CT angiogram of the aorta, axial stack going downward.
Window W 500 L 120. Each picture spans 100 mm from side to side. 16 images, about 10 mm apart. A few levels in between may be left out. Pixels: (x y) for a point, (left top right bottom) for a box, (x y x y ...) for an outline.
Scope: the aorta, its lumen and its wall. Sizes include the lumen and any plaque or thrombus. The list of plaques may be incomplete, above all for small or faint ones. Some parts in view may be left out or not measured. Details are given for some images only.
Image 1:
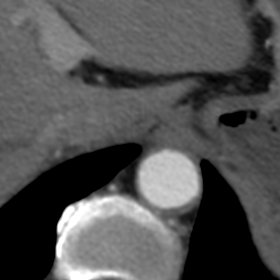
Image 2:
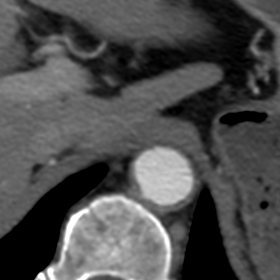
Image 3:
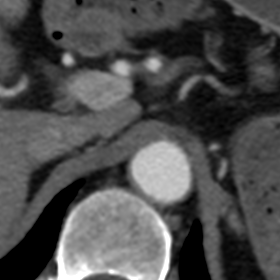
Image 3. Aorta (132 144 188 199): not aneurysmal, dissected or narrowed, diameter about 20 mm.
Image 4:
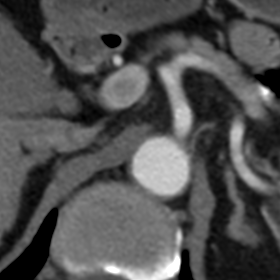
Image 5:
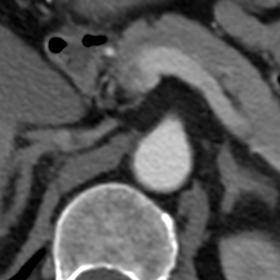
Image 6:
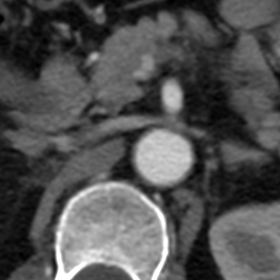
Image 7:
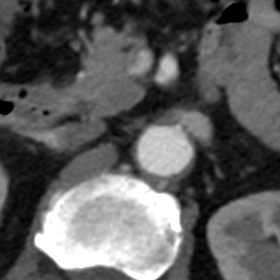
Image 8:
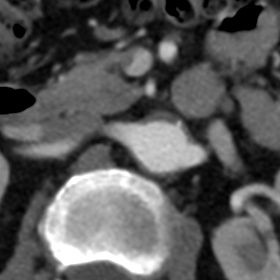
Image 4. Aorta (132 138 188 193): single lumen, without aneurysm or stenosis, about 20 mm across.
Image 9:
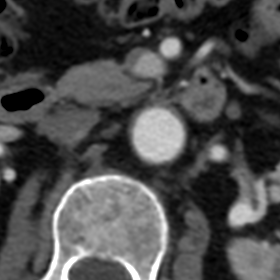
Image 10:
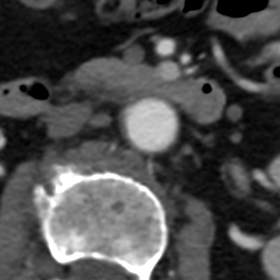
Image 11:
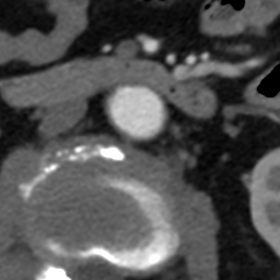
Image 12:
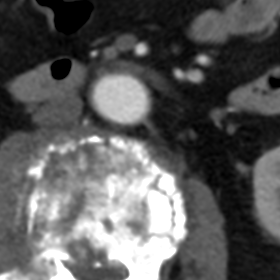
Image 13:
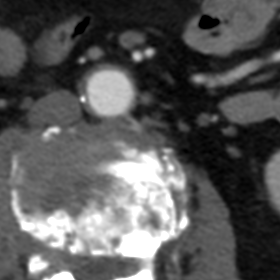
Image 10. Abdominal aorta (127 101 175 148): no aneurysm, dissection or stenosis, about 18 mm across.
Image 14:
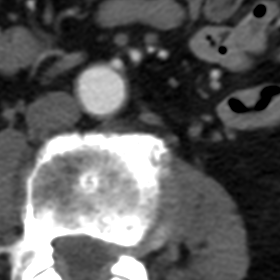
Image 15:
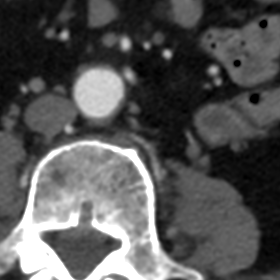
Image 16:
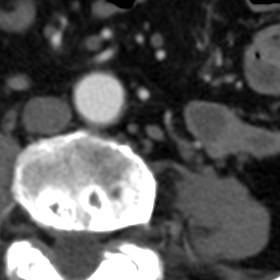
Image 16. Abdominal aorta (76 74 122 122): no aneurysm, dissection or stenosis, diameter about 17 mm.
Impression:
No aneurysm, dissection or stenosis on these images. Atherosclerosis, with non-calcified plaque or thrombus.